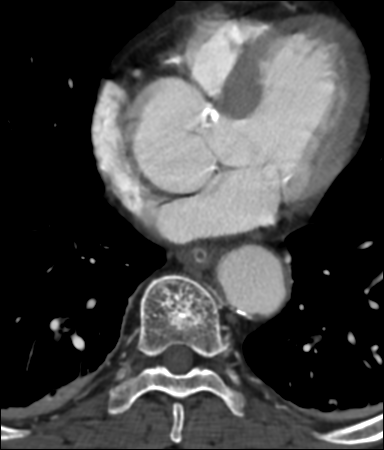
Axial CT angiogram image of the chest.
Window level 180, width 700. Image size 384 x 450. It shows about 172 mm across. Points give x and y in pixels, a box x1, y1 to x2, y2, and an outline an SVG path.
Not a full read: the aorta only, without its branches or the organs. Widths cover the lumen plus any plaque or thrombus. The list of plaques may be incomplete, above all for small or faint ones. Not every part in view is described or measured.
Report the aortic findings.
Descending aorta outline M243 248H260L272 255L287 275L288 292L285 301L266 317L249 318L240 315L225 300L219 279L221 264L231 252Z: mildly dilated, measuring 33 by 30 mm. Non-calcified wall material: (x=256, y=315), on the posterior side, about 70 HU.